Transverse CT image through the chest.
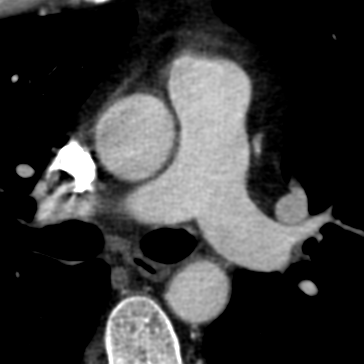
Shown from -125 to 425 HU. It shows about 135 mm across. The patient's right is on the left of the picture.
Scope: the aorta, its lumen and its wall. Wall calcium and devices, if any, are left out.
In view: ascending aorta and descending thoracic aorta.
Summary:
Contrast-enhanced, arterial phase. The aortic blood measures about 250 HU. Normal aorta.